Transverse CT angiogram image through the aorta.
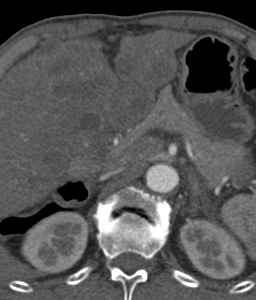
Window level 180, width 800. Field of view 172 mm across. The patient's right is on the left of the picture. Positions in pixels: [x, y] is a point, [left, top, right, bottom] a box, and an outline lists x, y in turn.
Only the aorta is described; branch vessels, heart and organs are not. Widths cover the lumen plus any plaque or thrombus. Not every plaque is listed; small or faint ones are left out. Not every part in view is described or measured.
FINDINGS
Aorta [144, 165, 178, 195]: no aneurysm, dissection or stenosis, measuring 24 by 20 mm. Patent lumen: outline [157, 165, 170, 167, 177, 175, 176, 184, 167, 191, 154, 190, 147, 183, 147, 173, 152, 167], near 350 HU.
IMPRESSION
No aneurysm, dissection or stenosis here.